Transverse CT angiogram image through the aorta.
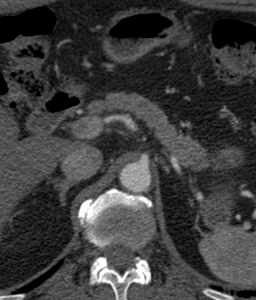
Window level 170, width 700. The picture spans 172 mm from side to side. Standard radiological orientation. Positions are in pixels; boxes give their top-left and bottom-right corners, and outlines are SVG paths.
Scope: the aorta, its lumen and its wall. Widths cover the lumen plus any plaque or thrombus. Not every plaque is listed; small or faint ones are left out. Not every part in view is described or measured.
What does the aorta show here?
Aorta: x1=120 y1=161 x2=150 y2=191
- finding: single lumen, without aneurysm or stenosis
- size: 21 x 21 mm
- contrast-filled lumen: near 260 HU